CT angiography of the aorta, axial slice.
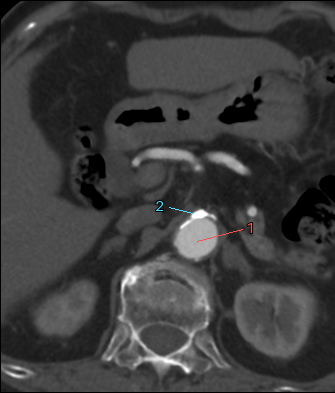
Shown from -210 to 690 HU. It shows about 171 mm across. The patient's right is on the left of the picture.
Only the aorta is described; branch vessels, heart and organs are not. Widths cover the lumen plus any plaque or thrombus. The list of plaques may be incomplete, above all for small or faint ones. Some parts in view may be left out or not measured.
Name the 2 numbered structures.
1. Lumen of the aorta.
2. Wall calcification in the aorta.
No aneurysm, dissection or stenosis here. Atherosclerosis, with calcified plaque.